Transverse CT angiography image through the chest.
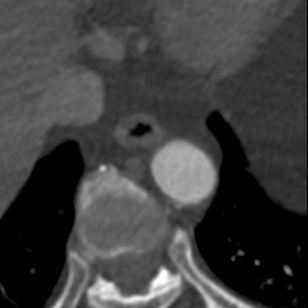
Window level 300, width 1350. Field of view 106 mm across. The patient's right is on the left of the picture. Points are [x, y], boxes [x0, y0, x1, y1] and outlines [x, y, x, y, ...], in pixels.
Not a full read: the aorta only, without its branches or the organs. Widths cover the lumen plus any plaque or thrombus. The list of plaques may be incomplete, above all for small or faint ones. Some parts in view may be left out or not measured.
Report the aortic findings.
Descending aorta outline [172, 140, 184, 140, 195, 146, 213, 166, 215, 182, 211, 192, 195, 204, 178, 204, 158, 186, 152, 174, 156, 152]: single lumen, without aneurysm or stenosis, measuring 24 by 20 mm. Contrast-filled lumen: about 480 HU.